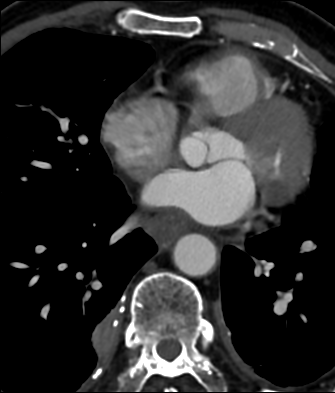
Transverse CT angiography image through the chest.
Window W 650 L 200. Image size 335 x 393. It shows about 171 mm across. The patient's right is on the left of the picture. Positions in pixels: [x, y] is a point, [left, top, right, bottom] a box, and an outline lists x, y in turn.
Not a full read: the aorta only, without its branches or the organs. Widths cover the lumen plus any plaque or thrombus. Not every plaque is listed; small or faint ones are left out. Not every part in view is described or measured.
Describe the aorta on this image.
Proximal ascending aorta [195, 148]: no dissection or stenosis seen.
Descending aorta [176, 234, 214, 274]: not aneurysmal, dissected or narrowed, diameter about 20 mm. Patent lumen: near 290 HU.